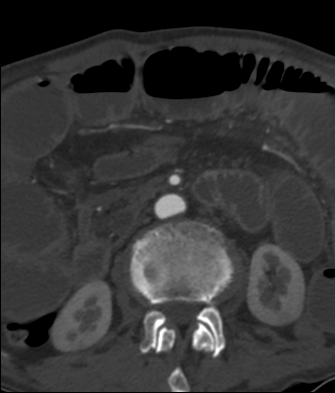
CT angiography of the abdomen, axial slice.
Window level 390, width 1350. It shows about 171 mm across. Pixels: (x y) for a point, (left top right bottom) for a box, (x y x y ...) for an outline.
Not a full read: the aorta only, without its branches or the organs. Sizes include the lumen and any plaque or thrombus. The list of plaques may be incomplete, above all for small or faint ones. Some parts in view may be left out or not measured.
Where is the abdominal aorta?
(155 194 185 218).
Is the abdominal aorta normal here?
Not aneurysmal, dissected or narrowed.
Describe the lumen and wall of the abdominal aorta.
Patent lumen: about 640 HU.
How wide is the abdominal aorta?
About 12 mm wide, cut at a slant.